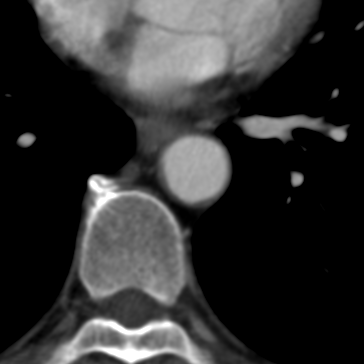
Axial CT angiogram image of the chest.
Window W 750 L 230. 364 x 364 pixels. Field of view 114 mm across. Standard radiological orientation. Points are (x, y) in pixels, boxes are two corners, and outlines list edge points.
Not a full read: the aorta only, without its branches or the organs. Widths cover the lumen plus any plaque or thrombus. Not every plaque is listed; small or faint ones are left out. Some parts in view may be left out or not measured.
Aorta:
Descending thoracic aorta outline (181, 137) (205, 137) (223, 148) (227, 176) (214, 196) (183, 200) (170, 189) (164, 174) (164, 152): no aneurysm, dissection or stenosis, 21 x 20 mm.
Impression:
No aneurysm, dissection or stenosis here.